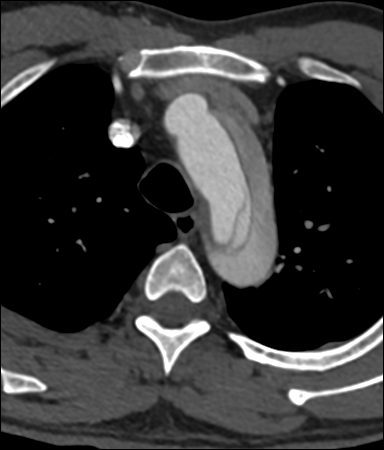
Transverse CT angiogram image through the upper chest.
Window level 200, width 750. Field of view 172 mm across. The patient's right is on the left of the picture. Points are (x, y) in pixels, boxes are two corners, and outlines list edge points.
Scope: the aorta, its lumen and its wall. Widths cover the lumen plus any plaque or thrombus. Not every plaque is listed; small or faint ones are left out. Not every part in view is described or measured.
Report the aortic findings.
Aortic arch outline (185, 93) (199, 95) (212, 110) (236, 113) (252, 130) (263, 152) (269, 171) (267, 202) (272, 221) (272, 260) (264, 275) (249, 284) (231, 282) (212, 265) (216, 242) (209, 203) (185, 169) (176, 137) (165, 126) (171, 102): partly dissected, seen along its length, about 34 mm in width. True lumen: (209, 156), near 340 HU. False lumen: outline (261, 173) (266, 177) (267, 205) (270, 208) (268, 220) (272, 224) (273, 235) (272, 257) (261, 278) (249, 284) (236, 284) (224, 278) (212, 265) (212, 253) (224, 253) (228, 246) (246, 242) (252, 236) (255, 225) (252, 174), near 260 HU.